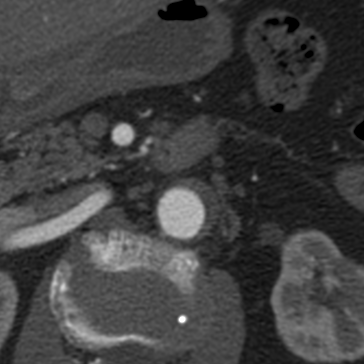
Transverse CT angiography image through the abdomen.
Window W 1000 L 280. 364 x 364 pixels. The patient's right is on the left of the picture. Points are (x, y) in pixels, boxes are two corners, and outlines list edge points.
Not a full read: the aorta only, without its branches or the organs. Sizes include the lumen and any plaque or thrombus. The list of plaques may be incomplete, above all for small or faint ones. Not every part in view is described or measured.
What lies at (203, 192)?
Non-calcified plaque or thrombus in the abdominal aorta.
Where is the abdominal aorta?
(159, 180)-(217, 238).
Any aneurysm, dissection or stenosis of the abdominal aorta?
Not aneurysmal, dissected or narrowed.
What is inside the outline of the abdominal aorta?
Contrast-filled lumen: (182, 212), on the right posterior side. Non-calcified plaque or thrombus: (203, 192), along the left anterior wall, about 60 HU.